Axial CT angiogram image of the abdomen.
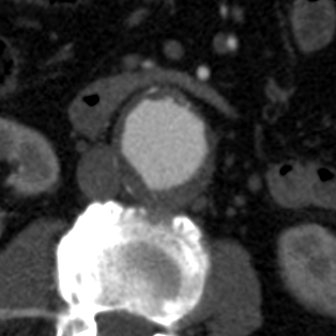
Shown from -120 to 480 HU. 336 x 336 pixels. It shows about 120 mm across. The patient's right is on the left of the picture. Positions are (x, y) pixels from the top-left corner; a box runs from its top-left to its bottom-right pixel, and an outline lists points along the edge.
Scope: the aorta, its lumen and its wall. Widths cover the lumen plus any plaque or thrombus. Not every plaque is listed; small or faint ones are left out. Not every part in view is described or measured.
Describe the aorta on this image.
Abdominal aorta: (110, 88)-(213, 205)
- finding: aneurysmal dilatation
- size: 42 x 36 mm
- lumen: outline (144, 100) (170, 100) (201, 123) (205, 150) (194, 171) (180, 183) (151, 187) (124, 153) (127, 117)
- non-calcified plaque or thrombus: (131, 177), along the right wall; (176, 194), on the left posterior side